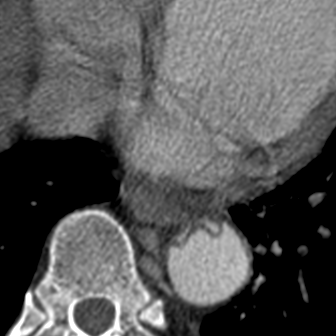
Axial CT angiogram image of the chest.
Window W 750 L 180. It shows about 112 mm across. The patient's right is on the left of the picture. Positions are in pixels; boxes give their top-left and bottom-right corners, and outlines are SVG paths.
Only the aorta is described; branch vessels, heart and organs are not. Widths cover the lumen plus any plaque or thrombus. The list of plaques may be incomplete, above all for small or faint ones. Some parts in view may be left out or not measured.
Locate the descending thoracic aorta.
x1=168 y1=223 x2=247 y2=303.
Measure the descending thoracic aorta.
28 x 26 mm.
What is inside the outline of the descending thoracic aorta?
True lumen: (x=216, y=230), on the anterior side. False lumen: (x=209, y=270), about 310 HU.
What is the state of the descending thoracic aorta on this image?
Dissected, with a true and a false lumen.